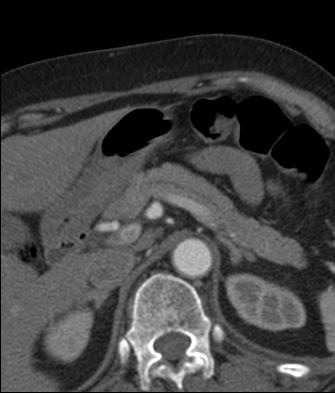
Axial CT angiogram image of the aorta.
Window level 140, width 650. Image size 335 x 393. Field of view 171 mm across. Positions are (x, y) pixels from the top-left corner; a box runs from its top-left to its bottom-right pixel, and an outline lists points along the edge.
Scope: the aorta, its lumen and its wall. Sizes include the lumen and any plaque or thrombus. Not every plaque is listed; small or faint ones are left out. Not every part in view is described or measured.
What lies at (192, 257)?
Patent lumen of the aorta.
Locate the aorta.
(174, 240)-(210, 274).
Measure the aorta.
Measuring 20 by 18 mm.
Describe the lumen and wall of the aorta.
Patent lumen: near 270 HU.
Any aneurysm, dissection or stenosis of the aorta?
Not aneurysmal, dissected or narrowed.